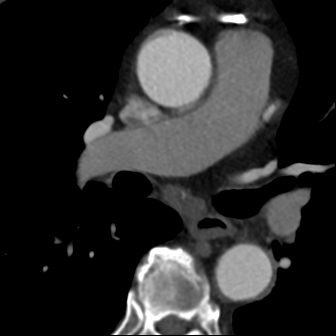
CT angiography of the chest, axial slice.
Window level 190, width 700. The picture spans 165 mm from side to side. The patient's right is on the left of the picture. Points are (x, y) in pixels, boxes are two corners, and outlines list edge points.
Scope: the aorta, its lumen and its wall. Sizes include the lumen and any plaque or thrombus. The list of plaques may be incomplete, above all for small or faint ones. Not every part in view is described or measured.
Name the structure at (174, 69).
Patent lumen of the ascending aorta.
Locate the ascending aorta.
Outline (165, 31) (181, 32) (198, 41) (206, 50) (210, 61) (207, 84) (199, 95) (187, 104) (177, 106) (161, 104) (148, 95) (140, 82) (137, 72) (140, 51) (148, 41).
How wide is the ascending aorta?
About 36 mm across.
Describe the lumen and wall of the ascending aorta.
Patent lumen: about 320 HU.
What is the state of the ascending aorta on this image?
Borderline in width, below aneurysm size; no dissection or stenosis.
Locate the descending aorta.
Outline (239, 245) (258, 247) (268, 258) (271, 275) (267, 284) (253, 297) (233, 301) (222, 292) (219, 286) (218, 266) (222, 257).
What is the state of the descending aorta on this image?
No aneurysm, dissection or stenosis.
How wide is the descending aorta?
28 x 26 mm.
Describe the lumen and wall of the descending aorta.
Patent lumen: about 290 HU.